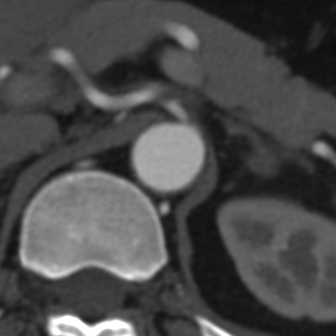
CT angiogram of the aorta, axial slice.
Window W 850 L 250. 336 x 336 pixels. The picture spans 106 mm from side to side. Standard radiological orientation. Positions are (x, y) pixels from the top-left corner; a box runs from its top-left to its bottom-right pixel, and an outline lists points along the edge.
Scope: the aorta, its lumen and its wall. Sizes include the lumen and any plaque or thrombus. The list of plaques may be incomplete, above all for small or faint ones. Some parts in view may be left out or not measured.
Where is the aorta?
(133, 125)-(204, 190).
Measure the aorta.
Measuring 23 by 21 mm.
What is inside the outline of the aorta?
Lumen: near 370 HU.
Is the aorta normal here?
No aneurysm, dissection or stenosis.